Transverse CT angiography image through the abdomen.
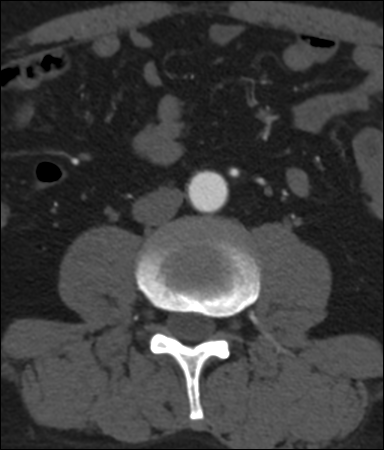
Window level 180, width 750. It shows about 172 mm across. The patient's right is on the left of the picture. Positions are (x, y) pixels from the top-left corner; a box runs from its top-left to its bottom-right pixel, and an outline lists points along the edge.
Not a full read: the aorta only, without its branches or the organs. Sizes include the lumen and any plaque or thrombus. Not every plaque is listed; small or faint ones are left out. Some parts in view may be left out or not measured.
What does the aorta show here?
Abdominal aorta: (185, 173)-(225, 210)
- finding: no aneurysm, dissection or stenosis
- size: diameter about 18 mm
- contrast-filled lumen: about 350 HU